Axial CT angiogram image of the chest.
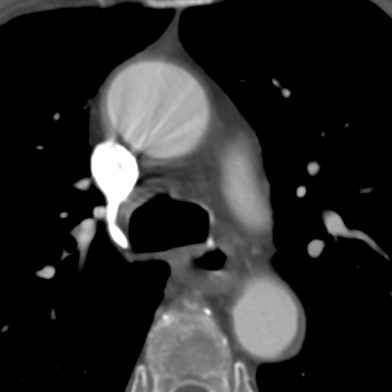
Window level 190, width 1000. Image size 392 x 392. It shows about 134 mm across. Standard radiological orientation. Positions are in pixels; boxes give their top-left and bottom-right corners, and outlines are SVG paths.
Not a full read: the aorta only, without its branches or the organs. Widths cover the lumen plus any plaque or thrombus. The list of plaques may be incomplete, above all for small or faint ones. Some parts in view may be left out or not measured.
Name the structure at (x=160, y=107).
Lumen of the ascending aorta.
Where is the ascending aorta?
Outline M140 60L169 62L193 76L203 88L209 106V121L205 133L188 153L167 159L152 157L136 151L108 127L104 117L108 88L126 66Z.
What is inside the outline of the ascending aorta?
Lumen: about 390 HU.
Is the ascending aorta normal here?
Borderline calibre; not dissected or narrowed.
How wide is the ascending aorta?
About 35 mm across.
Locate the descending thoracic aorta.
Outline M251 279H271L293 299L300 320V334L294 346L284 354L261 358L245 350L237 340L233 306Z.
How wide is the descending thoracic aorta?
About 23 mm wide, cut at a slant.
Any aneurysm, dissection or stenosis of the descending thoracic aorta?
Single lumen, without aneurysm or stenosis.
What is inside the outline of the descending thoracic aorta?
Lumen: near 370 HU.